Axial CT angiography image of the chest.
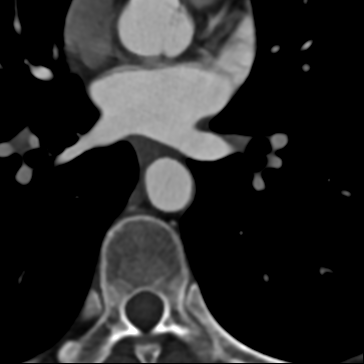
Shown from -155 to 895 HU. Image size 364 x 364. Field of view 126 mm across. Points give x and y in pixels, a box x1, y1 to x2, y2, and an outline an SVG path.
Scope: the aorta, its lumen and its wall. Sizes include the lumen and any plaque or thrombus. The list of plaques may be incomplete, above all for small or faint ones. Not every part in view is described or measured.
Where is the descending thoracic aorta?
Outline M157 160L176 162L188 176L190 190L180 208H161L150 197L147 172Z.
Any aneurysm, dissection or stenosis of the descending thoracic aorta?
Not aneurysmal, dissected or narrowed.
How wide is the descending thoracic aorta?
18 x 15 mm.
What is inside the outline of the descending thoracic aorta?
Contrast-filled lumen: near 490 HU.